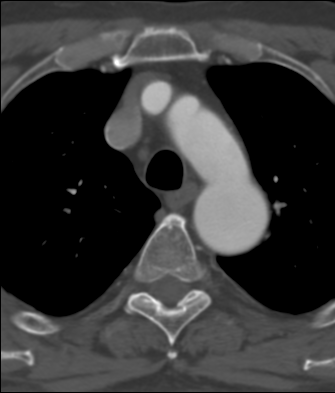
CT angiography of the upper chest, axial slice.
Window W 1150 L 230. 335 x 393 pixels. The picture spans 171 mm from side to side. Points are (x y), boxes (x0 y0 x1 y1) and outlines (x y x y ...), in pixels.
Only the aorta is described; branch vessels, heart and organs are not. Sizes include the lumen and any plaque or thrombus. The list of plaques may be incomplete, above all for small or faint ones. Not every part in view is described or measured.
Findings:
Aortic arch outline (161 85 171 88 172 102 194 97 223 123 239 146 249 181 266 207 265 227 250 247 220 252 199 235 194 212 207 182 174 140 168 112 151 113 143 106 144 98): wider than usual, seen along its length, about 36 mm in width.
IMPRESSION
Mild dilatation of the aortic arch.